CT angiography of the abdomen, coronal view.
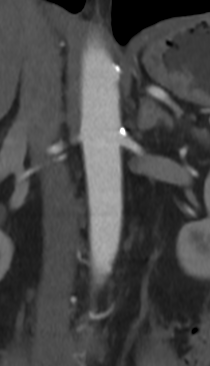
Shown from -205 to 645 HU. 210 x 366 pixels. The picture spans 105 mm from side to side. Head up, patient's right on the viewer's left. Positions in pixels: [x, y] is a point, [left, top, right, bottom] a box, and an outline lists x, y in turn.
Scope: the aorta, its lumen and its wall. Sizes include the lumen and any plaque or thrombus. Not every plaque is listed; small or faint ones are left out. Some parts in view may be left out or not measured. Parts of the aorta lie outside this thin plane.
Findings:
Aorta from the diaphragm to the abdominal part outline [89, 47, 102, 49, 110, 62, 120, 69, 114, 85, 118, 127, 124, 129, 125, 135, 117, 146, 120, 215, 115, 250, 108, 268, 98, 268, 92, 249, 89, 177, 85, 147, 79, 132, 83, 119, 81, 72]: no aneurysm, dissection or stenosis, only partly in this plane. Wall calcification: [117, 68]; [122, 130].
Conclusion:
No aneurysm, dissection or stenosis here. Atherosclerosis, with aortic wall calcification.